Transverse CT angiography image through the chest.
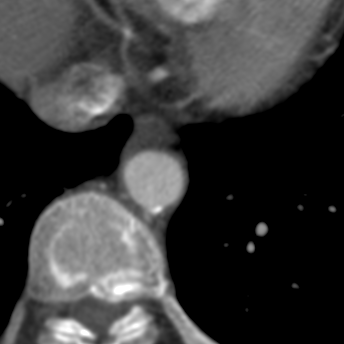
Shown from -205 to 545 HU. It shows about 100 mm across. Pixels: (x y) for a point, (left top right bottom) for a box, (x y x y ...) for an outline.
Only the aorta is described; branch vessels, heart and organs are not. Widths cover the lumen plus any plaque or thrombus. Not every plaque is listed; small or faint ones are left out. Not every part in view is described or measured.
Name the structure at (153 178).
Patent lumen of the descending aorta.
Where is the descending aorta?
(127 155 181 211).
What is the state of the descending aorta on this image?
No aneurysm, dissection or stenosis.
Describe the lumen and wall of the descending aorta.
Patent lumen: about 270 HU. Wall calcification: (157 209), along the posterior wall.
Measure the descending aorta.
Diameter about 16 mm.